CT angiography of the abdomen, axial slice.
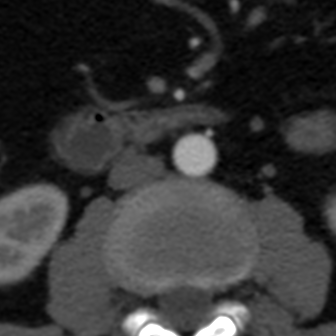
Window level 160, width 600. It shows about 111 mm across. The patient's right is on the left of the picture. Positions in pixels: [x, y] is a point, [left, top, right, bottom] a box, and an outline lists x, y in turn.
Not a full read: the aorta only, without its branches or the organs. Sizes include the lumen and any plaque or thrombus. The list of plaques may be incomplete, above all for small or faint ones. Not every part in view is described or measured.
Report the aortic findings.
Abdominal aorta [176, 135, 213, 175]: not aneurysmal, dissected or narrowed, measuring 13 by 13 mm.